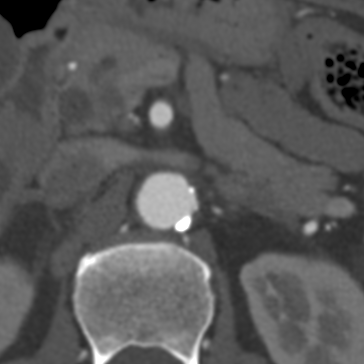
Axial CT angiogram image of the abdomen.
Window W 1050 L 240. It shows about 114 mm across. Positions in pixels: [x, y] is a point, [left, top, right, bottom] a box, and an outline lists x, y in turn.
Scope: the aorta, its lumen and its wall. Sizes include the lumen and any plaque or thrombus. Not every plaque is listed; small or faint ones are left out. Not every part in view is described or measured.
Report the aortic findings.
Abdominal aorta [131, 171, 201, 230]: not aneurysmal, dissected or narrowed, measuring 22 by 19 mm. Patent lumen: outline [159, 171, 181, 173, 186, 178, 184, 185, 188, 193, 197, 195, 197, 208, 192, 213, 182, 208, 168, 230, 147, 226, 136, 208, 136, 194, 142, 182], about 470 HU. Wall calcification: [181, 225], along the left posterior wall.